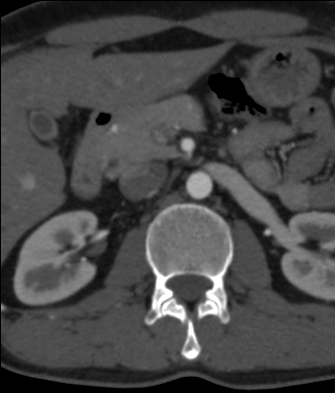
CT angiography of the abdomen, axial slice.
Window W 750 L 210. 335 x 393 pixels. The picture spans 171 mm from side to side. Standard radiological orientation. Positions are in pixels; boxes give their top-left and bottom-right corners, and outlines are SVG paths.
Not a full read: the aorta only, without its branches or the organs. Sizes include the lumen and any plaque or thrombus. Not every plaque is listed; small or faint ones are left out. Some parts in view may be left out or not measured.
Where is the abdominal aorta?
x1=187 y1=173 x2=211 y2=197.
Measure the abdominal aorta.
Measuring 13 by 13 mm.
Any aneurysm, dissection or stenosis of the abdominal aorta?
Normal.
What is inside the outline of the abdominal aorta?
Lumen: about 340 HU.